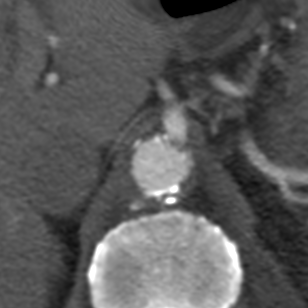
Transverse CT angiography image through the aorta.
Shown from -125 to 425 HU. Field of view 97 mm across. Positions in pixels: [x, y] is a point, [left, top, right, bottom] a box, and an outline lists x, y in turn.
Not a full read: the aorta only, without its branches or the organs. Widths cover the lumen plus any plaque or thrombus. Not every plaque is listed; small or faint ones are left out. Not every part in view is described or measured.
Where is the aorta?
[125, 118, 199, 206].
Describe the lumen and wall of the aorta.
Lumen: outline [147, 139, 168, 143, 177, 152, 188, 154, 186, 173, 180, 180, 168, 179, 144, 186, 138, 183, 134, 156, 138, 146], 40% of the cross-section. Wall thickening: outline [129, 155, 133, 156, 133, 174, 143, 188, 142, 198, 132, 191, 125, 176], along the right posterior wall; outline [179, 139, 192, 148, 199, 163, 196, 183, 183, 200, 178, 199, 178, 193, 180, 181, 187, 174, 189, 154, 184, 145, 178, 144], on the left side. Calcified plaque: [171, 200], on the posterior side.
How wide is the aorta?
Measuring 27 by 23 mm.
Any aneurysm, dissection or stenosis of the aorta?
Non-enhancing thickening of the wall.